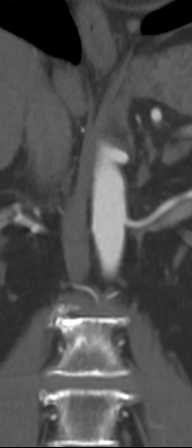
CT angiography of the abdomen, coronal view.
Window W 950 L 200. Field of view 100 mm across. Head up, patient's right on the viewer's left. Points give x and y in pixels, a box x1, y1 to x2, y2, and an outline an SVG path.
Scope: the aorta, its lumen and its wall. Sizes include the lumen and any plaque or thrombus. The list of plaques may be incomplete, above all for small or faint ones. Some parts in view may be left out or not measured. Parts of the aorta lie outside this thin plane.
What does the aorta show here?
Abdominal aorta: outline M100 142H118L126 152V160L114 164L122 181L125 215L122 224L121 249L113 269H105L96 242V227L93 220L96 171L102 156Z
- finding: not aneurysmal, dissected or narrowed
- size: only partly in this plane